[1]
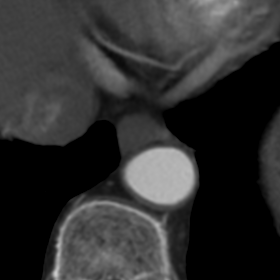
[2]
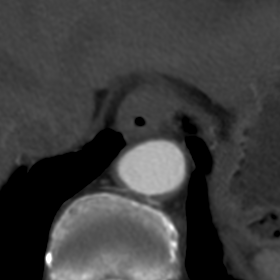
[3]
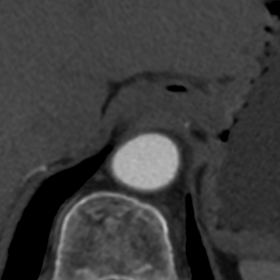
CT angiogram of the aorta, axial stack going downward.
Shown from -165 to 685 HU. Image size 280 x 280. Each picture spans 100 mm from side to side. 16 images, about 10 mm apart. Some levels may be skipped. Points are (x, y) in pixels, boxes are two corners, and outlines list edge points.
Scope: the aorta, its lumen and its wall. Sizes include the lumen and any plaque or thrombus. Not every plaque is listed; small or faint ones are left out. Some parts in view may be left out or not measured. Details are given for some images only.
Image 2. Aorta (119, 142)-(184, 193): not aneurysmal, dissected or narrowed, short axis about 19 mm (oblique cut).
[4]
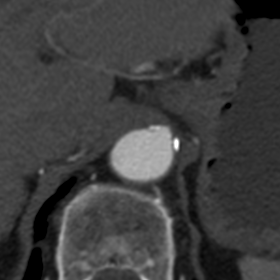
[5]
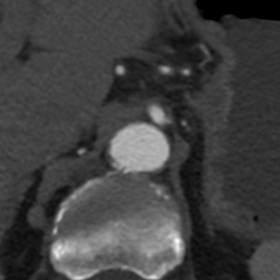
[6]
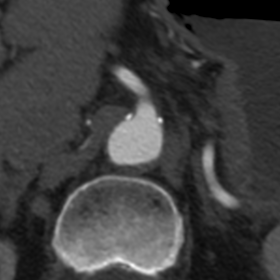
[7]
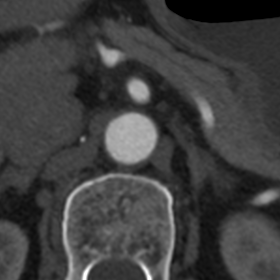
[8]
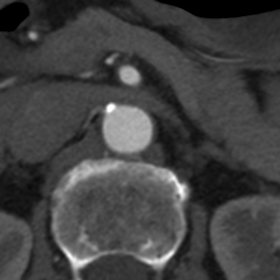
Image 7. Abdominal aorta (106, 114)-(154, 162): no aneurysm, dissection or stenosis, diameter about 17 mm.
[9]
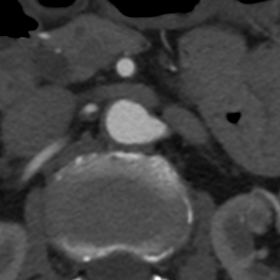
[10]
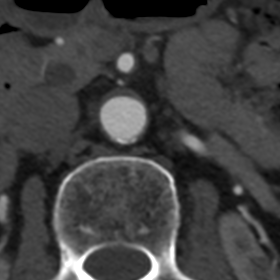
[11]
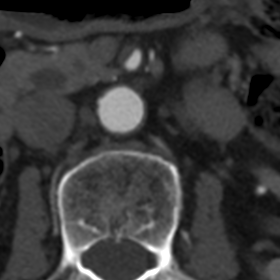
Image 9. Abdominal aorta (108, 102)-(150, 141): single lumen, without aneurysm or stenosis, 16 x 14 mm.
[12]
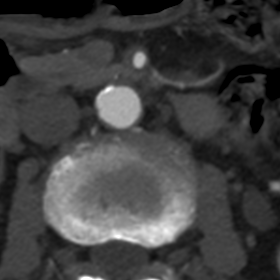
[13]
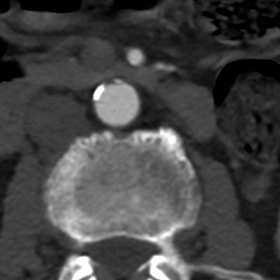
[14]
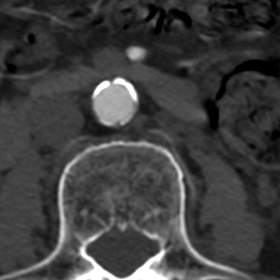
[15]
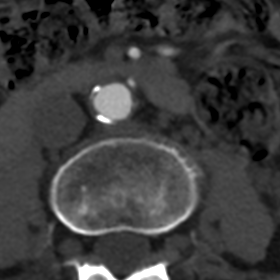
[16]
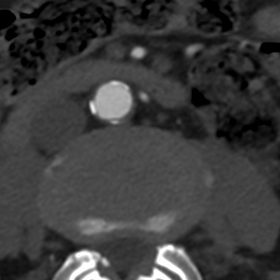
Image 13. Abdominal aorta (95, 86)-(137, 122): single lumen, without aneurysm or stenosis, measuring 16 by 13 mm. Calcified plaque: (98, 91), along the right anterior wall.
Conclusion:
No aneurysm, dissection or stenosis on these images. Atherosclerosis, with aortic wall calcification.